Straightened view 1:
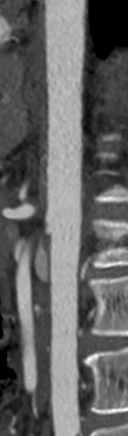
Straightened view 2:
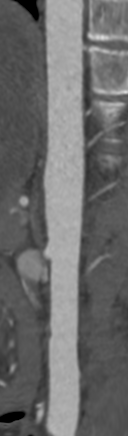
CT angiography: the aorta straightened along its center line, two perpendicular views.
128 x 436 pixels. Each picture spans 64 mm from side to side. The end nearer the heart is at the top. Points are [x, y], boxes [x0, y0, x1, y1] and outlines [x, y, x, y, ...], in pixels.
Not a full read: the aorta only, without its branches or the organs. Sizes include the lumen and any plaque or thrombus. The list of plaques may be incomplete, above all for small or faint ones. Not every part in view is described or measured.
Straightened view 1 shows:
Aorta from the descending thoracic part to the abdominal part [45, 0, 84, 435]: unremarkable, up to about 19 mm wide on this picture.
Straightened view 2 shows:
Aorta from the descending thoracic part to the abdominal part [43, 0, 83, 435]: unremarkable, greatest width here about 20 mm.
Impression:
Normal aorta here.